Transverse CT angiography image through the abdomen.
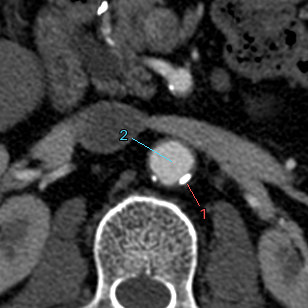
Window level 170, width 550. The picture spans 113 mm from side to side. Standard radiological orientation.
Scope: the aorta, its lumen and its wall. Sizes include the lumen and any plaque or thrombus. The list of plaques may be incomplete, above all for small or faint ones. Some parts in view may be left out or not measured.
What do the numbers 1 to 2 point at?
1. Wall calcification in the abdominal aorta.
2. Patent lumen of the abdominal aorta.
No aneurysm, dissection or stenosis here. Atherosclerosis, with aortic wall calcification.